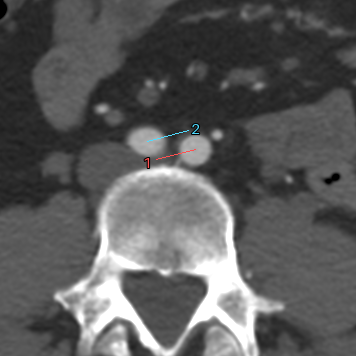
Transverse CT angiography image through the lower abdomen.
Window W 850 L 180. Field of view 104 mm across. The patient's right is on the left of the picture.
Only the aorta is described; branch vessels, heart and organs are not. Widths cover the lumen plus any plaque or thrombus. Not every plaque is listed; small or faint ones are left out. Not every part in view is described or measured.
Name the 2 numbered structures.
1. Patent lumen of the left iliac artery.
2. Patent lumen of the right iliac artery.
No aneurysm, dissection or stenosis here.